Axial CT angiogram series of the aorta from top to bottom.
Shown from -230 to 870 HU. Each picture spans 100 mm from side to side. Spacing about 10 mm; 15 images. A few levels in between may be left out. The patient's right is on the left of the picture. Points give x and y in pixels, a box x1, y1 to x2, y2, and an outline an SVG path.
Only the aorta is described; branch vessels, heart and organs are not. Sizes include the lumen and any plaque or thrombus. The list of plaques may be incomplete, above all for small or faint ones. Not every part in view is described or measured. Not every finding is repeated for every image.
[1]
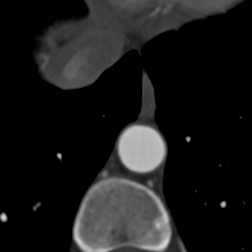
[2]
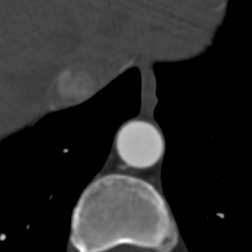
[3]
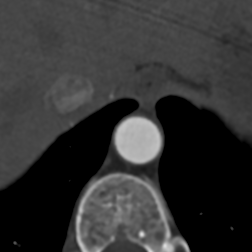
Image 1. Aorta x1=120 y1=127 x2=163 y2=170: not aneurysmal, dissected or narrowed, about 18 mm across.
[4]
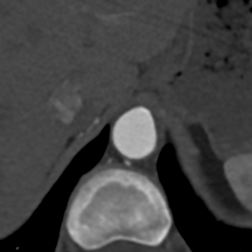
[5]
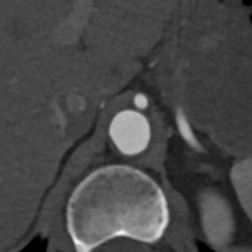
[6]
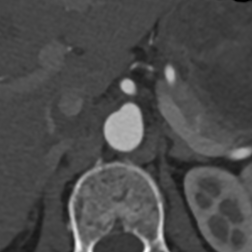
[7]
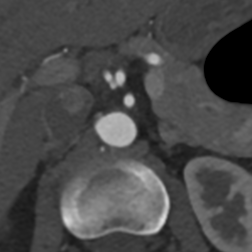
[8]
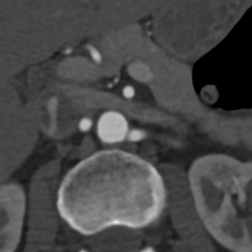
Image 5. Abdominal aorta x1=112 y1=112 x2=148 y2=153: single lumen, without aneurysm or stenosis, 17 x 15 mm.
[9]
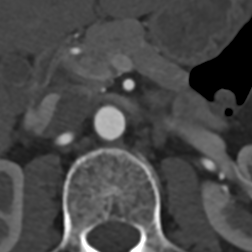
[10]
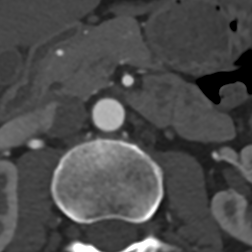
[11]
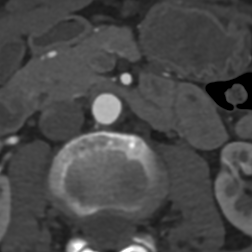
Image 10. Abdominal aorta x1=95 y1=100 x2=122 y2=129: no aneurysm, dissection or stenosis, 12 x 11 mm.
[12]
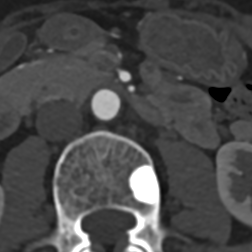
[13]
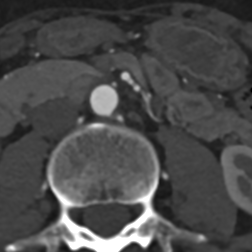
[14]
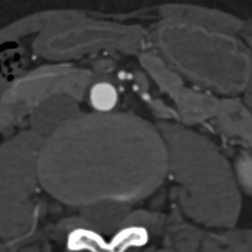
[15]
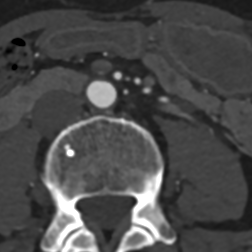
Image 12. Abdominal aorta x1=93 y1=91 x2=117 y2=117: single lumen, without aneurysm or stenosis, 11 x 10 mm.
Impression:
No aneurysm, dissection or stenosis on these images. Aortic wall calcification.